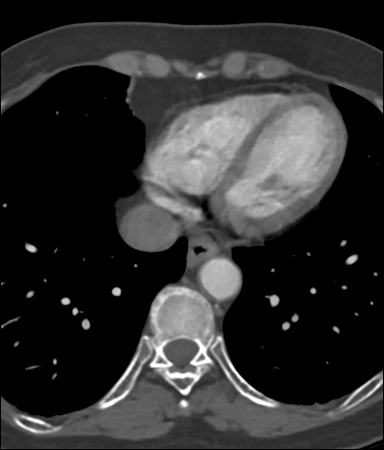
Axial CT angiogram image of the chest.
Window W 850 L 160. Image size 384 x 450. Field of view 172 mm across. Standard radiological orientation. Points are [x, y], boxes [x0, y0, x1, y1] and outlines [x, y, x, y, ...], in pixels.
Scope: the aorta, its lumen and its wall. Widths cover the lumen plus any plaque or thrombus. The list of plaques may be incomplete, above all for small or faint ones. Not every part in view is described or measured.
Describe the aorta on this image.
Descending aorta [198, 257, 239, 299]: single lumen, without aneurysm or stenosis, about 19 mm across.